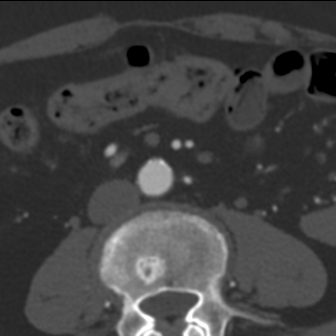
CT angiogram of the abdomen, axial slice.
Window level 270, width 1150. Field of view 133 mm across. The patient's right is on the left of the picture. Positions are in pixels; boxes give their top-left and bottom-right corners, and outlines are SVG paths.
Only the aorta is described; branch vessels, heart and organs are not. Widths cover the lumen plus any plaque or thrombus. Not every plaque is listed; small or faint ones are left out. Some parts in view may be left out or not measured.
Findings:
Abdominal aorta x1=138 y1=157 x2=171 y2=194: no aneurysm, dissection or stenosis, 15 x 13 mm.
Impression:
No aneurysm, dissection or stenosis here.